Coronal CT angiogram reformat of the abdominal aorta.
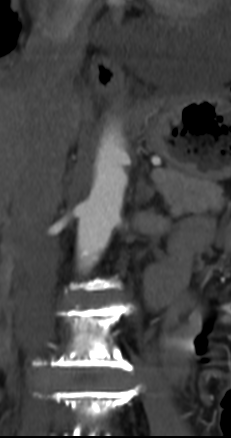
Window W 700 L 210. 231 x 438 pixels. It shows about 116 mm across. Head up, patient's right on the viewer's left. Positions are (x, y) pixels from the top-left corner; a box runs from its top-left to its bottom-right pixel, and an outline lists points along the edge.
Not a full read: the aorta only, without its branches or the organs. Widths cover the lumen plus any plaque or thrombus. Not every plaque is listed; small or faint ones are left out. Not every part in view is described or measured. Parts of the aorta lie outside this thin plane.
FINDINGS
Abdominal aorta outline (109, 133) (114, 133) (114, 137) (119, 140) (130, 141) (136, 176) (130, 194) (121, 195) (118, 208) (119, 219) (110, 228) (105, 244) (98, 249) (94, 257) (81, 257) (78, 208) (90, 197) (85, 194) (85, 190) (89, 178) (92, 177) (98, 141): single lumen, without aneurysm or stenosis, cut off-center by this plane. Non-calcified wall material: outline (93, 171) (96, 172) (94, 185) (90, 193) (86, 194) (86, 186); outline (121, 140) (130, 141) (131, 156) (136, 172) (129, 194) (122, 193) (126, 183) (122, 166) (129, 165) (130, 160) (120, 143).
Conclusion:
No aneurysm, dissection or stenosis here. Atherosclerosis, with non-calcified plaque or thrombus.